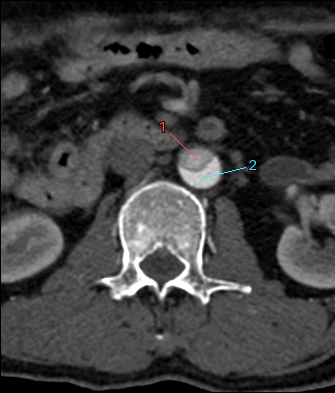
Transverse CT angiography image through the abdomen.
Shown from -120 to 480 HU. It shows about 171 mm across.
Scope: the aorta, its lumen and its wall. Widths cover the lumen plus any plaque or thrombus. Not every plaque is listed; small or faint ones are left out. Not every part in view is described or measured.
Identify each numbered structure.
1. True lumen of the abdominal aorta.
2. False lumen of the abdominal aorta.
Dissection of the abdominal aorta.